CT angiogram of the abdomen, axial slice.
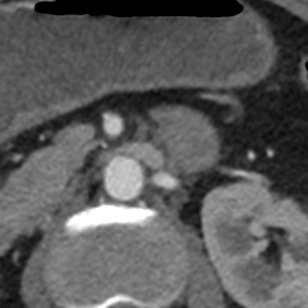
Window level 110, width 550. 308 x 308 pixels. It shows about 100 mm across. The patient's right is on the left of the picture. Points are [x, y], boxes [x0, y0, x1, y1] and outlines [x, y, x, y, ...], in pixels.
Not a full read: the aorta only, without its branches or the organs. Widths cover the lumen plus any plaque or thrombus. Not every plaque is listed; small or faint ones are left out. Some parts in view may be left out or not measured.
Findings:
Abdominal aorta [105, 158, 141, 198]: not aneurysmal, dissected or narrowed, 14 x 12 mm. Lumen: near 250 HU.
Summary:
No aneurysm, dissection or stenosis here.